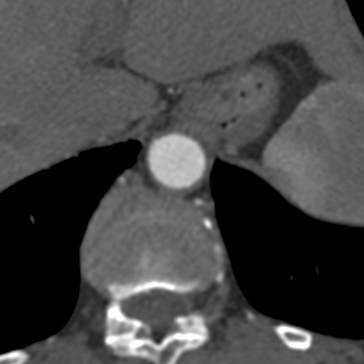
Axial CT angiogram image of the aorta.
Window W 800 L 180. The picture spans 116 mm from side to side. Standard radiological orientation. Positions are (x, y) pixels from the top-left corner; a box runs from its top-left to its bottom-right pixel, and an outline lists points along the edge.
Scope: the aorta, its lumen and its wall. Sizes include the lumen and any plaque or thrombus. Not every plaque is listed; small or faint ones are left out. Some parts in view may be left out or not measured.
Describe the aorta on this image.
Aorta: outline (167, 134) (190, 136) (205, 155) (201, 177) (188, 188) (165, 186) (149, 168) (149, 145)
- finding: no aneurysm, dissection or stenosis
- size: measuring 19 by 17 mm